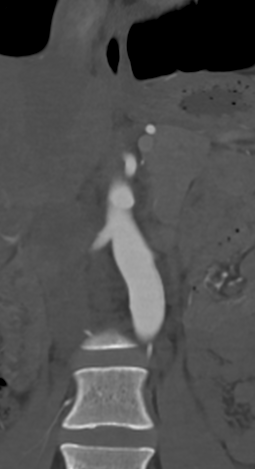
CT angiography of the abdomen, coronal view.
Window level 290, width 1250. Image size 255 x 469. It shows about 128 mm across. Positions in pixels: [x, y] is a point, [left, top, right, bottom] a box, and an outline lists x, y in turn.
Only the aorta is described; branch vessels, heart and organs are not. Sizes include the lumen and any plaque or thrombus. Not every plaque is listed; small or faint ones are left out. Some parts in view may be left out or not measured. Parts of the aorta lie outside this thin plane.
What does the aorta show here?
Abdominal aorta: outline [118, 186, 126, 187, 130, 202, 127, 207, 121, 208, 129, 218, 142, 245, 149, 252, 150, 266, 161, 287, 162, 317, 151, 334, 138, 332, 131, 310, 130, 287, 116, 259, 114, 240, 107, 233, 113, 208, 111, 193]
- finding: not aneurysmal, dissected or narrowed
- size: greatest width here about 16 mm